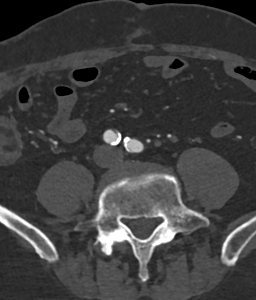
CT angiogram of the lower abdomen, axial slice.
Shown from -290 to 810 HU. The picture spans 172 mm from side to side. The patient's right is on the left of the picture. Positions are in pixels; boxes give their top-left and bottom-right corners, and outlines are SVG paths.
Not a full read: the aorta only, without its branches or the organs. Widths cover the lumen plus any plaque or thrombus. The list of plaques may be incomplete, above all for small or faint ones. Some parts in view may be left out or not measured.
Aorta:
Right iliac artery outline M107 131H112L120 135V141L116 146H111L104 139V134Z: not aneurysmal, dissected or narrowed, short axis about 10 mm (oblique cut). Patent lumen: outline M107 131H112L116 134L115 139L110 143L104 139V134Z. Wall calcification: (x=118, y=140), along the left posterior wall.
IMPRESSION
No aneurysm, dissection or stenosis here. Atherosclerosis, with calcified plaque.